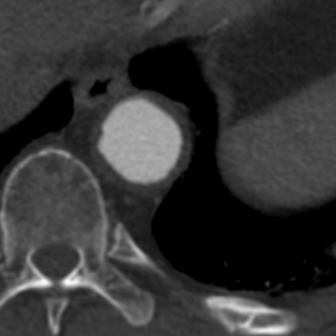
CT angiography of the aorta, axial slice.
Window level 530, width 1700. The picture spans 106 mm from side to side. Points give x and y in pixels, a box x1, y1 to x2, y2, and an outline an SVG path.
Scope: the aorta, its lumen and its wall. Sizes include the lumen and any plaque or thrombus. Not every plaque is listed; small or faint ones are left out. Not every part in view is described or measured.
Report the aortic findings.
Aorta: x1=92 y1=96 x2=187 y2=193
- finding: no aneurysm, dissection or stenosis
- size: diameter about 30 mm
- lumen: (x=141, y=142)
- non-calcified wall material: (x=134, y=188), along the right posterior wall; (x=165, y=106), on the left anterior side